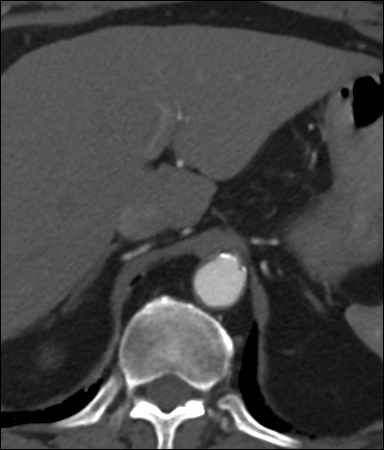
CT angiography of the aorta, axial slice.
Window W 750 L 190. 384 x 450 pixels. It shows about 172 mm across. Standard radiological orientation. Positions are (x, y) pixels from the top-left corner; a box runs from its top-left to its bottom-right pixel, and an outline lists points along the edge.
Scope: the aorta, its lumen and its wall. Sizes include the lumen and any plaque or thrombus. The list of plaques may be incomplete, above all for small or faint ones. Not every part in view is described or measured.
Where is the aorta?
(195, 254)-(243, 305).
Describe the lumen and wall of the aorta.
Contrast-filled lumen: about 340 HU. Wall calcification: (223, 255), on the anterior side.
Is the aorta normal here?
Single lumen, without aneurysm or stenosis.
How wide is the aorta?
Measuring 24 by 20 mm.